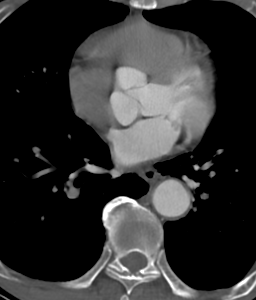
CT angiography of the chest, axial slice.
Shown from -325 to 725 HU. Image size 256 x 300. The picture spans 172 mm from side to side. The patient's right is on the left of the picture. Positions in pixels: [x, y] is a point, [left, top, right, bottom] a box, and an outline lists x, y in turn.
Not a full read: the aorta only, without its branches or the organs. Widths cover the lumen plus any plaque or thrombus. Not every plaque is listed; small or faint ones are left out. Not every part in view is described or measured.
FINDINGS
Descending thoracic aorta [153, 180, 188, 215]: no aneurysm, dissection or stenosis, diameter about 24 mm. Patent lumen: near 380 HU.
Impression:
No aneurysm, dissection or stenosis here.